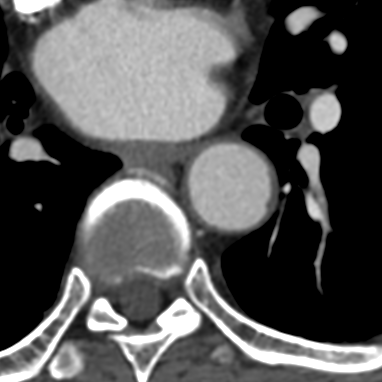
Transverse CT angiogram image through the chest.
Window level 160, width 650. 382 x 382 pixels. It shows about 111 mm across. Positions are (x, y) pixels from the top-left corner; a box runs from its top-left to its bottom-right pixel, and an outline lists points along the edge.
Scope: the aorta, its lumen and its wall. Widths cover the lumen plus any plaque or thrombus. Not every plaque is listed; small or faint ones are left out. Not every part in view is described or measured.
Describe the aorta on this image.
Descending aorta (185, 141)-(279, 234): no aneurysm, dissection or stenosis, about 27 mm across. Patent lumen: outline (218, 145) (236, 145) (241, 152) (248, 150) (265, 167) (265, 210) (244, 227) (208, 222) (192, 197) (190, 175) (194, 162), near 270 HU. Non-calcified wall material: outline (254, 147) (272, 162) (279, 181) (279, 194) (270, 214) (264, 206) (268, 197) (266, 167) (251, 152), along the left wall.